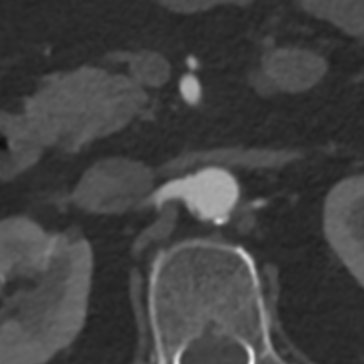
Axial CT angiogram image of the aorta.
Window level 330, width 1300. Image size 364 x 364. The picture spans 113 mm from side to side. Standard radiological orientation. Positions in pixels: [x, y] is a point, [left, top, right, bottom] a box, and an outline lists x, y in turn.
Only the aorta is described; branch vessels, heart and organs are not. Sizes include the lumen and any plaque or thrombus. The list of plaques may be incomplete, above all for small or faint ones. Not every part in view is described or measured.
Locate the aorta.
Outline [205, 168, 229, 172, 238, 185, 230, 218, 221, 225, 188, 214, 179, 203, 183, 179].
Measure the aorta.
19 x 18 mm.
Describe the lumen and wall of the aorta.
Lumen: near 520 HU.
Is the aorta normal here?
Single lumen, without aneurysm or stenosis.